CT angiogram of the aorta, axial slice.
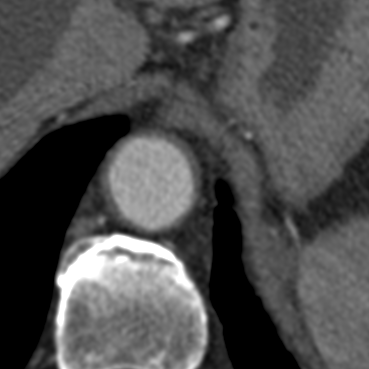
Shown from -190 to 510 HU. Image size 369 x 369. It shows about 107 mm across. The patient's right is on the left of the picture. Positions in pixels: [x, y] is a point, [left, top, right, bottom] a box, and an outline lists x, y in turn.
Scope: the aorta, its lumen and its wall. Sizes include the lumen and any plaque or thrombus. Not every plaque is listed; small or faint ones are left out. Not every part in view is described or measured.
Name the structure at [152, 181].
Patent lumen of the aorta.
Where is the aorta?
Outline [134, 140, 160, 140, 170, 145, 185, 160, 189, 171, 189, 203, 173, 220, 156, 227, 129, 218, 112, 190, 112, 168].
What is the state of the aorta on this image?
Single lumen, without aneurysm or stenosis.
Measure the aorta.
26 x 23 mm.
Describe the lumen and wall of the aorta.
Patent lumen: near 240 HU.